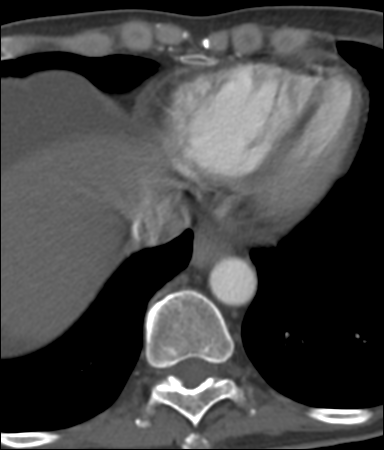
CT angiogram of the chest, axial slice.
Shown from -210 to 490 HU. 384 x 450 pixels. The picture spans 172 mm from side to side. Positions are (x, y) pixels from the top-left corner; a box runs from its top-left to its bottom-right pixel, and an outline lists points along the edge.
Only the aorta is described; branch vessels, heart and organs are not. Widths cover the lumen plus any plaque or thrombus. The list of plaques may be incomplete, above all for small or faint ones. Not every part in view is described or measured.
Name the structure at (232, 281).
Lumen of the descending aorta.
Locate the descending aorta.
(212, 258)-(254, 303).
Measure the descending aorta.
About 20 mm across.
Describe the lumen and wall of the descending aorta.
Lumen: near 290 HU.
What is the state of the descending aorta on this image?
Unremarkable.